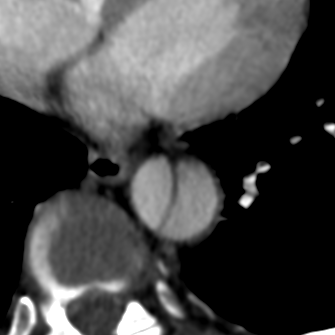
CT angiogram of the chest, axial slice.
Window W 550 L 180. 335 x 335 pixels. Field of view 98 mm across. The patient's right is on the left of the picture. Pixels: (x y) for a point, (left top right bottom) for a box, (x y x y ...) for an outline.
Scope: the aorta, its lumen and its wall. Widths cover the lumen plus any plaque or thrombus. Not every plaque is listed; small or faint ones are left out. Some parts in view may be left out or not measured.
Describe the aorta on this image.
Descending aorta (134 162 216 237): dissection, with two lumens, measuring 25 by 22 mm. True lumen: outline (148 162 165 162 170 174 170 201 155 228 141 218 134 202 134 178), along the right wall. False lumen: (194 205), along the left wall, about 210 HU.